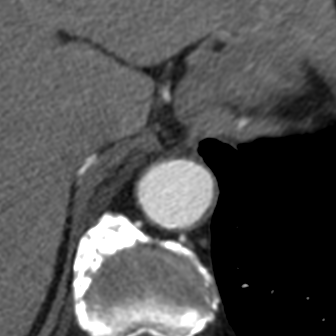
Axial CT angiogram image of the aorta.
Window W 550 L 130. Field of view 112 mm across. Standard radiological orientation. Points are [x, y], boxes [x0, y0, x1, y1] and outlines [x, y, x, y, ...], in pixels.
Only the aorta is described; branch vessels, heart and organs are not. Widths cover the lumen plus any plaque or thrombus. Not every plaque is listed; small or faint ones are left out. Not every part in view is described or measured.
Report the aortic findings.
Aorta: [138, 160, 218, 229]
- finding: no aneurysm, dissection or stenosis
- size: measuring 27 by 23 mm
- patent lumen: near 290 HU